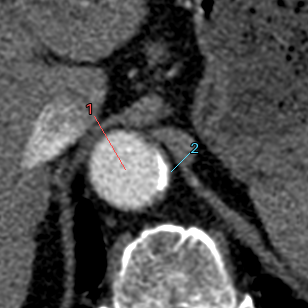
CT angiography of the aorta, axial slice.
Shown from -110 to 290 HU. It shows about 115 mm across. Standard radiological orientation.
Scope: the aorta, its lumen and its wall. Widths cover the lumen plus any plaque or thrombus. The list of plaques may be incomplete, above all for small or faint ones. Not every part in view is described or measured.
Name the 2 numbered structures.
1. Lumen of the aorta.
2. Wall calcification in the aorta.
Mild dilatation of the aorta. Aortic wall calcification.